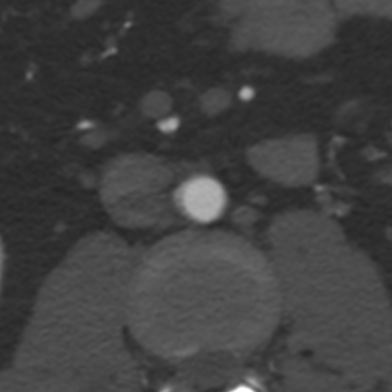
CT angiography of the abdomen, axial slice.
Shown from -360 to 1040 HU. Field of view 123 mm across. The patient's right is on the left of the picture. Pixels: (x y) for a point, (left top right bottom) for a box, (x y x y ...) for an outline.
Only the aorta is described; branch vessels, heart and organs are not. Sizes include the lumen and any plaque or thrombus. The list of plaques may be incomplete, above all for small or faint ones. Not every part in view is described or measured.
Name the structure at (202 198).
Contrast-filled lumen of the abdominal aorta.
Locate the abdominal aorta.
(176 176 224 222).
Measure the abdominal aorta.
Diameter about 15 mm.
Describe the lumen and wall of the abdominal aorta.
Contrast-filled lumen: about 580 HU.
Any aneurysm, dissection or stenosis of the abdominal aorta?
Unremarkable.